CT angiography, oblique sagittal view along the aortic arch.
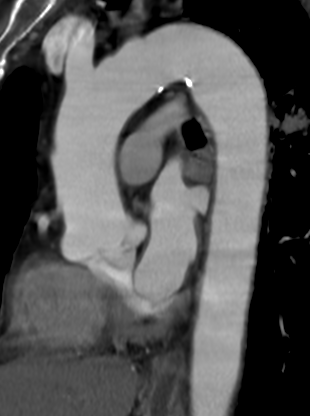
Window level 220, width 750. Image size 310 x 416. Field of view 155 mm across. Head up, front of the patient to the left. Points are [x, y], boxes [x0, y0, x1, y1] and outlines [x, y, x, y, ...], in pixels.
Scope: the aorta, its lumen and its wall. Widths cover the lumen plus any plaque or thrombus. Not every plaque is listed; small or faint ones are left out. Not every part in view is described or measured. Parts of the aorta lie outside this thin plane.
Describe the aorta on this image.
Aorta from the ascending part to the descending thoracic part: outline [181, 23, 209, 27, 239, 47, 266, 101, 265, 186, 238, 375, 226, 415, 191, 413, 190, 375, 200, 369, 191, 363, 197, 286, 208, 256, 217, 144, 187, 80, 168, 81, 130, 115, 117, 137, 117, 186, 132, 219, 64, 219, 56, 209, 50, 161, 65, 83, 127, 42]
- finding: wider than usual in the descending part
- size: greatest width here about 34 mm
- wall calcification: [160, 89]; [188, 82]